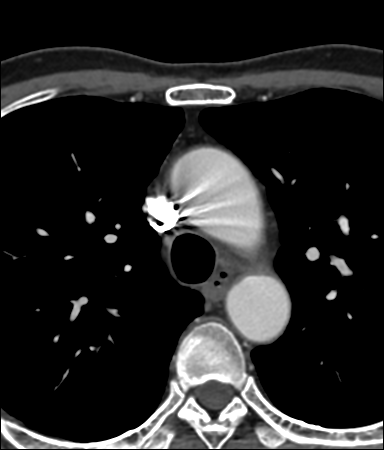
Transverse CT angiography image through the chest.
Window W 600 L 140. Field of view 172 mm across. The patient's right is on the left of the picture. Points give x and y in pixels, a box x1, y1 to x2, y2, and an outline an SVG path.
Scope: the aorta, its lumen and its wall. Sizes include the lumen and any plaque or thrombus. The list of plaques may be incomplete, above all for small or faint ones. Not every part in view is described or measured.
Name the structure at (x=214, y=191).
Lumen of the ascending aorta.
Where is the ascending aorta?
x1=173 y1=149 x2=260 y2=245.
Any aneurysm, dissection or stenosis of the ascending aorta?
Not aneurysmal, dissected or narrowed.
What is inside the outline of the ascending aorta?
Lumen: about 280 HU.
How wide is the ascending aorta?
Short axis about 32 mm (oblique cut).
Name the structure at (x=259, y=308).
Lumen of the descending aorta.
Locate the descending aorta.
x1=228 y1=275 x2=287 y2=339.
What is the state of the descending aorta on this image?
No aneurysm, dissection or stenosis.
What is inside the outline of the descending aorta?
Lumen: about 280 HU.
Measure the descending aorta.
About 28 mm across.